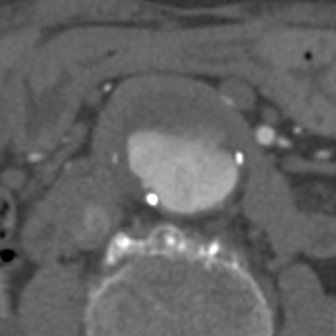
Axial CT angiogram image of the abdomen.
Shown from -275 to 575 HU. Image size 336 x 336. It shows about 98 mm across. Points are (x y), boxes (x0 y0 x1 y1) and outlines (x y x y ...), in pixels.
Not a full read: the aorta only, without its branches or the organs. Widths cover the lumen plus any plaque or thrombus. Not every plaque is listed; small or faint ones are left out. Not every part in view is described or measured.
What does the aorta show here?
Abdominal aorta (115 94 238 212): aneurysmal dilatation, about 35 mm across. Contrast-filled lumen: (190 176), on the posterior side. Non-calcified wall material: outline (155 96 189 98 212 107 229 124 238 150 232 158 212 152 211 146 203 148 199 141 171 139 155 132 130 136 128 163 147 189 145 202 122 184 115 168 115 150 124 118 136 105), on the anterior side. Calcified plaque: (152 199), on the right posterior side.